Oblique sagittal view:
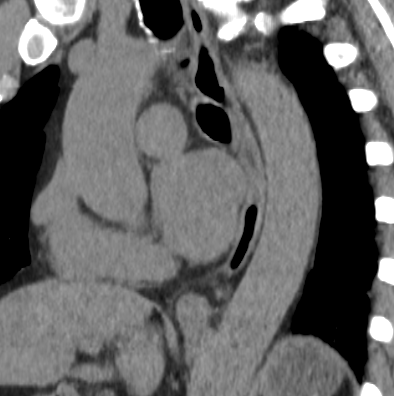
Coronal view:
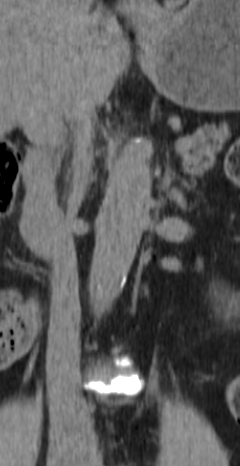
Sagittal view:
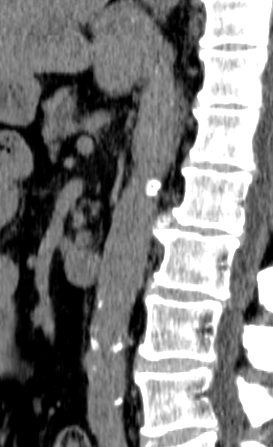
Oblique sagittal, coronal and sagittal CT reformats along the aorta.
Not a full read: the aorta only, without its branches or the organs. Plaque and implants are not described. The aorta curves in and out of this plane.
IMPRESSION
No intravenous contrast. The aortic blood measures about 50 HU. No significant aortic disease.